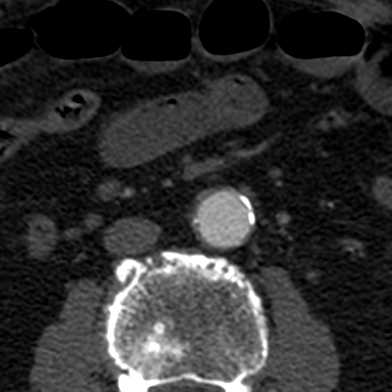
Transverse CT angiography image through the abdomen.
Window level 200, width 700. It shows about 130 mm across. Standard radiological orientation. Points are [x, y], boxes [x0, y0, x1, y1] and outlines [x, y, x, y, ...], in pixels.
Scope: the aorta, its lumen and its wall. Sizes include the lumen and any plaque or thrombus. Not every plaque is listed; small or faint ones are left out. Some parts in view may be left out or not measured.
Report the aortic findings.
Abdominal aorta: [192, 188, 254, 250]
- finding: no aneurysm, dissection or stenosis
- size: diameter about 21 mm
- lumen: outline [223, 190, 238, 194, 246, 207, 249, 230, 240, 242, 213, 246, 198, 229, 198, 207, 203, 200]
- calcified plaque: [251, 217], along the left wall